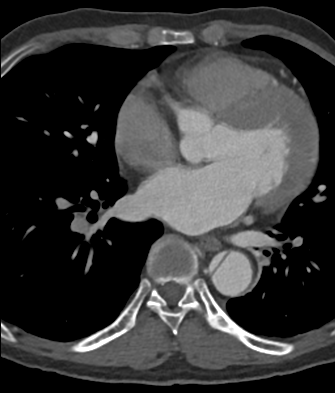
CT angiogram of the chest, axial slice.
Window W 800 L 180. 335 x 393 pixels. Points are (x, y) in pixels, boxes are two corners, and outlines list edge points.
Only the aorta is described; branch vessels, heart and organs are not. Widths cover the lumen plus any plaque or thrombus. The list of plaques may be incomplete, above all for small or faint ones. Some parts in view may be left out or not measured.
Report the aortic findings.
Descending aorta (208, 250)-(252, 296): dissection. True lumen: outline (223, 250) (228, 251) (211, 276) (208, 270) (212, 258), on the right anterior side, near 300 HU. False lumen: (233, 275), about 290 HU.